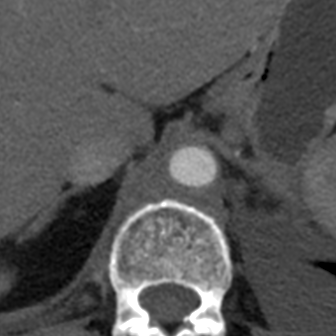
CT angiogram of the aorta, axial slice.
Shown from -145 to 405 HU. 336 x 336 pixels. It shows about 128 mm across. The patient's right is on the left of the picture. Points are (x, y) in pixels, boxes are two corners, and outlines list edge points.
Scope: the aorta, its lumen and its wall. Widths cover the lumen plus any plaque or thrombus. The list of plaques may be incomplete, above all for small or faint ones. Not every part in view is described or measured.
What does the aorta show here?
Aorta (170, 147)-(214, 185): no aneurysm, dissection or stenosis, measuring 18 by 15 mm.